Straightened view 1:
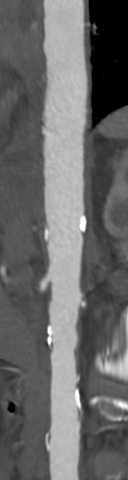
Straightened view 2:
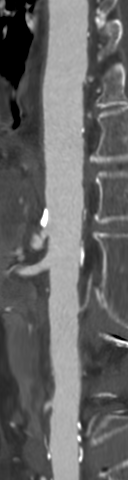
CT angiogram: the aorta straightened along its center line, two perpendicular views.
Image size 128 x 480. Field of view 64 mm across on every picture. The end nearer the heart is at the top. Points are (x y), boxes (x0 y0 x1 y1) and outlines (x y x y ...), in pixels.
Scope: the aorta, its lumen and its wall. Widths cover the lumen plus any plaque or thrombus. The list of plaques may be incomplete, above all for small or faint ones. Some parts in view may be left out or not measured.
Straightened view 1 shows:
Aorta from the descending thoracic part to the abdominal part (34 0 93 479): single lumen, without aneurysm or stenosis, up to about 26 mm wide on this picture. Non-calcified wall material: outline (38 0 44 1 45 12 43 47 47 66 42 74 39 72 40 53 36 46 39 34 37 30 39 15 37 12 40 5); outline (41 82 47 83 43 106 40 105 37 93); outline (85 23 89 26 87 28 89 33 87 36 90 38 88 54 91 68 89 72 93 79 89 85 87 84 83 47). Wall calcification: (47 232); (49 330); (77 397); (83 222).
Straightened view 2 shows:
Aorta from the descending thoracic part to the abdominal part (37 0 97 479): not aneurysmal, dissected or narrowed, up to about 23 mm wide on this picture. Non-calcified wall material: (45 25); (52 384). Wall calcification: (44 221); (80 458); (82 255).
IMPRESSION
No aneurysm, dissection or stenosis here. Atherosclerosis, with calcified plaque and non-calcified plaque or thrombus.